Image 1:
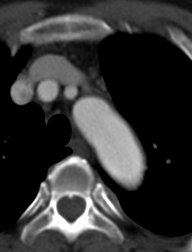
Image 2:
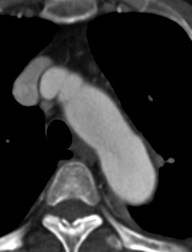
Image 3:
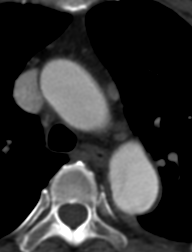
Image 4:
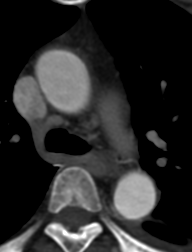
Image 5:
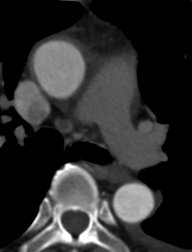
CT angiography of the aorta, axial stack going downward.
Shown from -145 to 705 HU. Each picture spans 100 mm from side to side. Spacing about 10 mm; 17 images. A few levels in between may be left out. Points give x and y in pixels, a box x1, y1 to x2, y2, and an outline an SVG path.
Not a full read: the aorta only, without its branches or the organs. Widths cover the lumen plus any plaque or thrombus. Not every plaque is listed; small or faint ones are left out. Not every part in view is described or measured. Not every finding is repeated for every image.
Image 4. Ascending aorta x1=37 y1=50 x2=89 y2=111: no aneurysm, dissection or stenosis, about 26 mm wide, cut at a slant. Descending aorta x1=114 y1=172 x2=155 y2=219: not aneurysmal, dissected or narrowed, 25 x 22 mm.
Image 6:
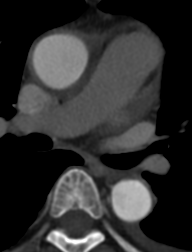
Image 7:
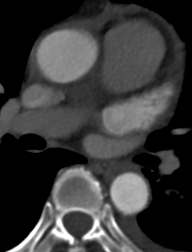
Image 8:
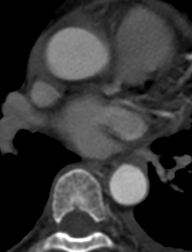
Image 7. Ascending aorta x1=37 y1=30 x2=96 y2=81: single lumen, without aneurysm or stenosis, measuring 32 by 27 mm. Descending aorta x1=110 y1=172 x2=148 y2=214: not aneurysmal, dissected or narrowed, about 21 mm across.
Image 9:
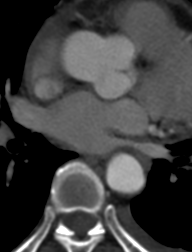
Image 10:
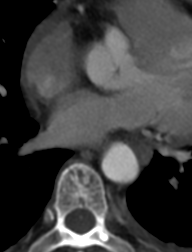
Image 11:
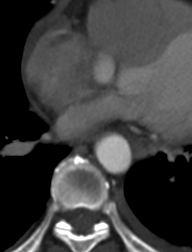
Image 9. Proximal ascending aorta x1=64 y1=32 x2=133 y2=98: not aneurysmal, dissected or narrowed, short axis about 25 mm (oblique cut). Descending aorta x1=106 y1=153 x2=144 y2=192: not aneurysmal, dissected or narrowed, 21 x 20 mm.
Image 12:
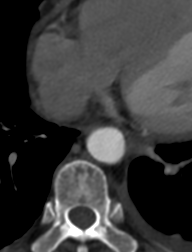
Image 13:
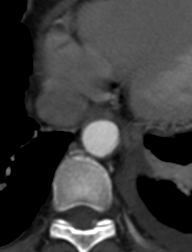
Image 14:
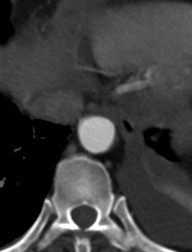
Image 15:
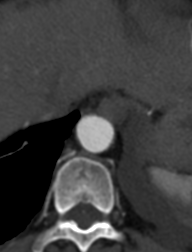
Image 14. Aorta x1=78 y1=117 x2=114 y2=152: not aneurysmal, dissected or narrowed, measuring 20 by 19 mm.
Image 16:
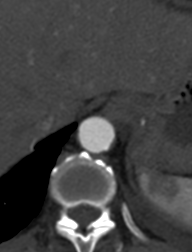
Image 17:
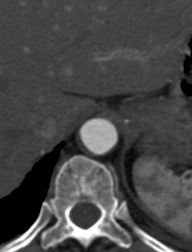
Image 17. Aorta x1=81 y1=118 x2=117 y2=153: single lumen, without aneurysm or stenosis, diameter about 19 mm.
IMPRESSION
No aneurysm, dissection or stenosis on these images.